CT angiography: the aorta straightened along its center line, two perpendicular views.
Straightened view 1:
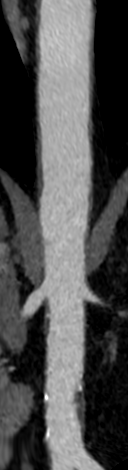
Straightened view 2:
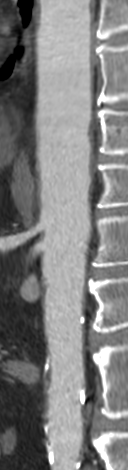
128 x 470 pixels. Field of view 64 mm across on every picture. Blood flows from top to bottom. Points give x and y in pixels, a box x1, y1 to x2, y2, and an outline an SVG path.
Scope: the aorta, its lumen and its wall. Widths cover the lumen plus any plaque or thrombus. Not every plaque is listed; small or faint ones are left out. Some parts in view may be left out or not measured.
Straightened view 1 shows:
Aorta from the descending thoracic part to the abdominal part x1=23 y1=0 x2=95 y2=469: no aneurysm, dissection or stenosis, greatest width here about 26 mm. Non-calcified plaque or thrombus: (x=39, y=150); outline M39 166L42 168L43 180L41 192L38 191L37 184Z; outline M82 390L85 398L83 423L78 418L75 402L76 392Z. Wall calcification: (x=46, y=397); (x=48, y=434).
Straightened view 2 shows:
Aorta from the descending thoracic part to the abdominal part outline M33 0L94 4L91 236L81 287L85 445L77 469H53L48 459L43 259L33 250L41 237L32 232L10 243L12 249H0V239L25 234L40 220L39 9Z: not aneurysmal, dissected or narrowed, greatest width here about 28 mm. Non-calcified plaque or thrombus: (x=47, y=377); (x=91, y=128). Wall calcification: (x=46, y=366); (x=51, y=457); (x=82, y=398).
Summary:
No aneurysm, dissection or stenosis here. Atherosclerosis, with calcified and non-calcified wall material.